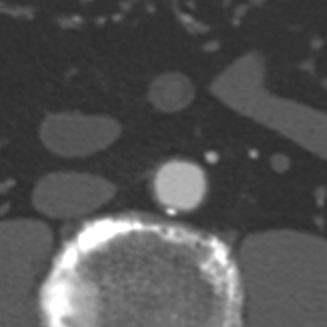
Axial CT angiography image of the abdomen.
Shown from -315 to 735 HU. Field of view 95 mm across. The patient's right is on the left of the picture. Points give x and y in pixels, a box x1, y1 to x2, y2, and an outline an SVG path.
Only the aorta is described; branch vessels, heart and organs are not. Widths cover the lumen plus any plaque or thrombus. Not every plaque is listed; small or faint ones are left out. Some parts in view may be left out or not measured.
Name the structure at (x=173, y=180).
Contrast-filled lumen of the abdominal aorta.
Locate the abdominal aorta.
Outline M171 161L192 163L202 171L204 192L192 208L168 210L157 199L154 178Z.
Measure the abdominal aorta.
Measuring 15 by 15 mm.
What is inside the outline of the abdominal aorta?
Contrast-filled lumen: about 410 HU.
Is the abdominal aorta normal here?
Not aneurysmal, dissected or narrowed.